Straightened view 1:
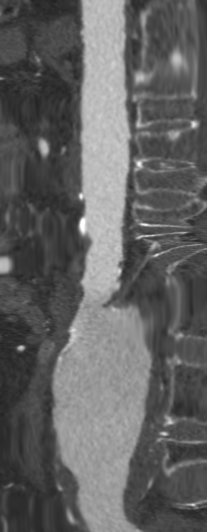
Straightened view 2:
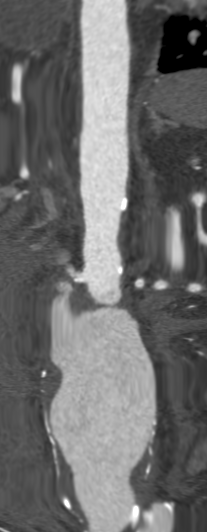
Straightened (curved planar) CT angiogram reformats of the aorta in two planes at right angles.
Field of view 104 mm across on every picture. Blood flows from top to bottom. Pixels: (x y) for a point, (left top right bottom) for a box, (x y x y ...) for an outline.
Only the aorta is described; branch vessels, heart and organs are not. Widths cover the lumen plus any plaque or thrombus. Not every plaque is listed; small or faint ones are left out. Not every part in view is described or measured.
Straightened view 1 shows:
Aorta from the descending thoracic part to the abdominal part (78 0 138 291): no aneurysm, dissection or stenosis, up to about 24 mm wide on this picture. Non-calcified wall material: (128 65); (128 79). Wall calcification: (81 196); (82 223).
Abdominal aorta (52 264 162 531): aneurysmal, up to about 52 mm wide on this picture. Contrast-filled lumen: outline (114 271 115 291 100 304 118 313 138 308 148 322 144 339 152 360 122 495 129 526 92 531 81 513 77 481 58 456 60 412 52 383 57 358 76 337 78 306). Non-calcified wall material: (69 482); (75 528); (141 467). Wall calcification: (60 358); (66 348); (73 330); (113 309); (119 271).
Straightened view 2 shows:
Aorta from the descending thoracic part to the abdominal part (79 0 130 292): single lumen, without aneurysm or stenosis, up to about 24 mm wide on this picture. Wall calcification: (119 270); (123 205).
Abdominal aorta (35 267 159 531): aneurysm, greatest width here about 56 mm. Contrast-filled lumen: (107 390). Non-calcified wall material: (43 312); (53 380). Wall calcification: (44 373); (81 279); (134 507).
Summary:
Aneurysm of the abdominal aorta. Calcified and non-calcified wall material.